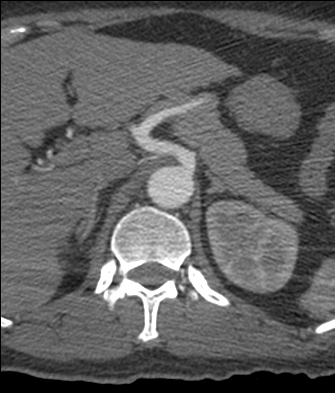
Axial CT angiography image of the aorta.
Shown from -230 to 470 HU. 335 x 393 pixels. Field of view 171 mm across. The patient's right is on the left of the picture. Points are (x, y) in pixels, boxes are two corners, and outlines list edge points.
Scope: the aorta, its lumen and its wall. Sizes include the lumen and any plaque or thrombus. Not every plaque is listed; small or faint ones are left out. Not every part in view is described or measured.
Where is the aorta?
(148, 159)-(194, 207).
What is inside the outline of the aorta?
Lumen: near 280 HU.
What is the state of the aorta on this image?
Single lumen, without aneurysm or stenosis.
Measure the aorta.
About 21 mm wide, cut at a slant.